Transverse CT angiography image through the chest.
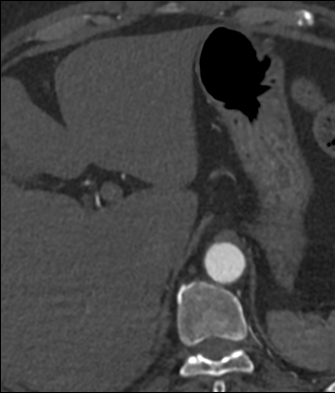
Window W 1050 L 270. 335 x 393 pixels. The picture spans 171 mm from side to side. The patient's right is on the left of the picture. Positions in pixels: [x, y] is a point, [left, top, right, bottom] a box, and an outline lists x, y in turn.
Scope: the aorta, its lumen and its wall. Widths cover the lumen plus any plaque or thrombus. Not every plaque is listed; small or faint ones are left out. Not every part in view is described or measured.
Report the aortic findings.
Descending thoracic aorta [204, 242, 244, 282]: no aneurysm, dissection or stenosis, measuring 22 by 21 mm. Contrast-filled lumen: near 520 HU.